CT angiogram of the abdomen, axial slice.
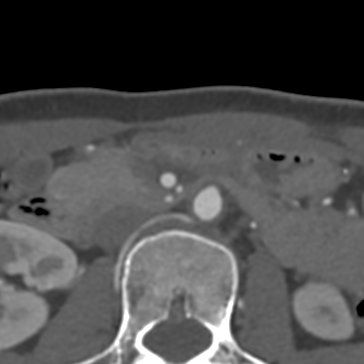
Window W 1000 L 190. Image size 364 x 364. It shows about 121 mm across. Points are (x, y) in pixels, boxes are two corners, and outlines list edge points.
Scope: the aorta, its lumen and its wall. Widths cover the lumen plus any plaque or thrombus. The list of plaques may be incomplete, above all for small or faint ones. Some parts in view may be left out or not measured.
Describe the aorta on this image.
Abdominal aorta (194, 190)-(220, 217): no aneurysm, dissection or stenosis, diameter about 9 mm. Patent lumen: about 390 HU.